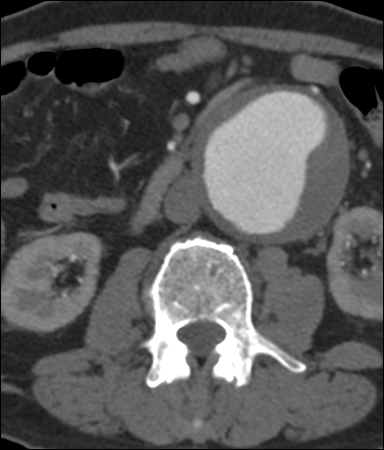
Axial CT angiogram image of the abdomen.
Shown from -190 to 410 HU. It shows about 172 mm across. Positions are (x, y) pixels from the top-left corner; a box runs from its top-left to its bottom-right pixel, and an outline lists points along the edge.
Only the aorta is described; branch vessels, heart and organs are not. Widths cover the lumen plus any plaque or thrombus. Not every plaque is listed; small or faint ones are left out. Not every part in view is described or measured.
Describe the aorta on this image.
Abdominal aorta (191, 84)-(347, 240): aneurysmal dilatation, measuring 72 by 70 mm. Patent lumen: (256, 166). Non-calcified plaque or thrombus: (324, 180), nearly circumferential, near 40 HU.